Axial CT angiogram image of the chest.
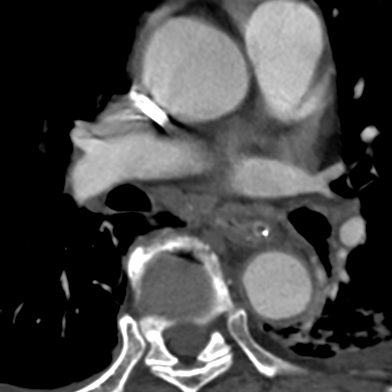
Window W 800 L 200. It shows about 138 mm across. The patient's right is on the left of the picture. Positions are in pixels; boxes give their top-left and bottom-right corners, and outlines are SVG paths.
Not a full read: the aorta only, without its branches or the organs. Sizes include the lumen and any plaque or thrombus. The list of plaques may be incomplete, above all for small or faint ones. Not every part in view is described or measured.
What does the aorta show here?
[{"segment": "ascending aorta", "location": "x1=142 y1=18 x2=247 y2=120", "finding": "borderline calibre; not dissected or narrowed", "size": "diameter about 36 mm", "contrast-filled lumen": "near 310 HU"},
{"segment": "descending aorta", "location": "x1=244 y1=252 x2=310 y2=318", "finding": "single lumen, without aneurysm or stenosis", "size": "diameter about 24 mm"}]